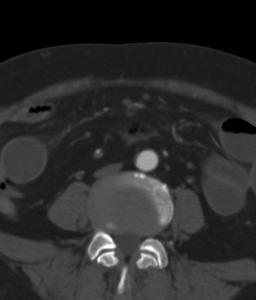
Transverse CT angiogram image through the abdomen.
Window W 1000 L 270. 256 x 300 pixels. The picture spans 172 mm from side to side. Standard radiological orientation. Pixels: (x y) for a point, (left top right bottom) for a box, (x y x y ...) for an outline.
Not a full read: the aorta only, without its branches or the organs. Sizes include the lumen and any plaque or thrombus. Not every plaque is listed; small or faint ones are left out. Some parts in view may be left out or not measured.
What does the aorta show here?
Abdominal aorta: outline (144 151 151 151 156 156 156 164 147 170 143 170 137 165 137 158)
- finding: no aneurysm, dissection or stenosis
- size: measuring 14 by 13 mm